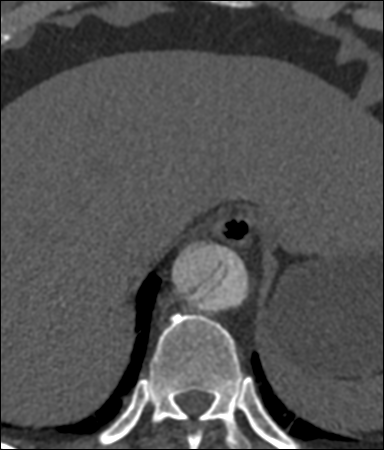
Transverse CT angiography image through the chest.
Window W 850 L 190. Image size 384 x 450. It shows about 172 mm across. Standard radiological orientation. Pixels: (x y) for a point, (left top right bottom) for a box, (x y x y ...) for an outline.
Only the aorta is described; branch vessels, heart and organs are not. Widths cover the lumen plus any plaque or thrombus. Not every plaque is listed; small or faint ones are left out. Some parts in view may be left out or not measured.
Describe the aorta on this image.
Descending thoracic aorta outline (193 245 218 245 232 251 240 259 246 274 246 290 245 296 236 305 218 309 199 309 177 288 173 280 174 264 177 258): dissected, with a true and a false lumen, measuring 34 by 29 mm. True lumen: outline (221 265 224 265 223 279 215 288 210 289 211 292 206 297 200 297 199 303 194 305 188 297 197 291 207 276 211 278), on the posterior side. False lumen: (198 266), near 240 HU.